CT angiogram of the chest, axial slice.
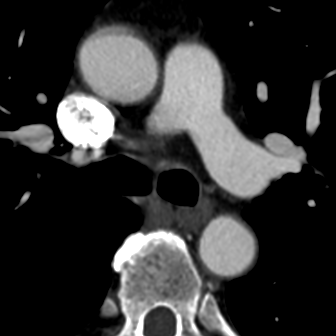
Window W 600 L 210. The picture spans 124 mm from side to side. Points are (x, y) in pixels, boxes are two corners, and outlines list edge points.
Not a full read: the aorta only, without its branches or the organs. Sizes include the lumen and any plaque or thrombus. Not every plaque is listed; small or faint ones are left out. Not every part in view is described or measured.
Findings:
Ascending aorta outline (108, 27) (124, 29) (152, 51) (157, 64) (157, 79) (142, 99) (104, 99) (84, 79) (80, 69) (80, 49) (89, 36): not aneurysmal, dissected or narrowed, 31 x 26 mm.
Descending thoracic aorta outline (219, 216) (229, 216) (240, 223) (254, 239) (254, 256) (250, 264) (233, 275) (212, 272) (200, 257) (200, 238) (205, 228): not aneurysmal, dissected or narrowed, 22 x 20 mm. Contrast-filled lumen: about 310 HU.
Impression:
No aneurysm, dissection or stenosis here.